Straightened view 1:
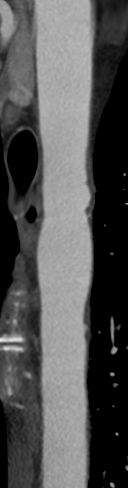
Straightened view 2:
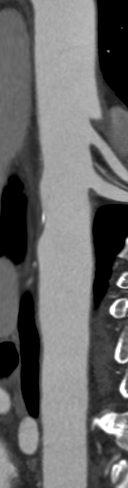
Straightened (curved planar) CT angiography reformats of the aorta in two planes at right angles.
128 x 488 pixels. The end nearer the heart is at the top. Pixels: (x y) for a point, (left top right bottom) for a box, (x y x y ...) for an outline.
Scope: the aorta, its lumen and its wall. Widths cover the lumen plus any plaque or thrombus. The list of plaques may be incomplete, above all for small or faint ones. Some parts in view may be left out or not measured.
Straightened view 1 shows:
[{"segment": "aorta from the ascending part to the descending thoracic part", "location": "(35 0 92 487)", "finding": "no aneurysm, dissection or stenosis", "non-calcified plaque or thrombus": "(85 318)"}]
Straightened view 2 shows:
[{"segment": "aorta from the ascending part to the descending thoracic part", "location": "(32 0 100 487)", "finding": "single lumen, without aneurysm or stenosis"}]
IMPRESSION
No aneurysm, dissection or stenosis here. Atherosclerosis, with non-calcified plaque or thrombus.